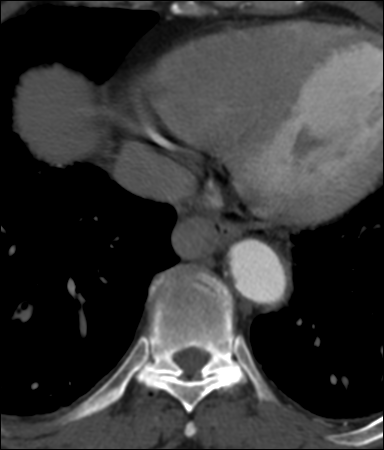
CT angiography of the chest, axial slice.
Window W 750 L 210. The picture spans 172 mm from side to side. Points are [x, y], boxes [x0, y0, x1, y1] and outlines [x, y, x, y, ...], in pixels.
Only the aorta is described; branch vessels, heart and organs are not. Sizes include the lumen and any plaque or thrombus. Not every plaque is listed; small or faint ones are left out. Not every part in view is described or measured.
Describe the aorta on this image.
Descending aorta outline [244, 242, 261, 243, 278, 252, 288, 265, 290, 291, 287, 297, 273, 308, 255, 308, 249, 305, 237, 288, 233, 271, 233, 249]: no aneurysm, dissection or stenosis, short axis about 25 mm (oblique cut). Patent lumen: outline [244, 242, 261, 243, 275, 255, 284, 276, 284, 284, 281, 294, 274, 300, 256, 300, 243, 294, 237, 287, 233, 271, 233, 249]. Non-calcified wall material: [281, 299], along the left posterior wall.